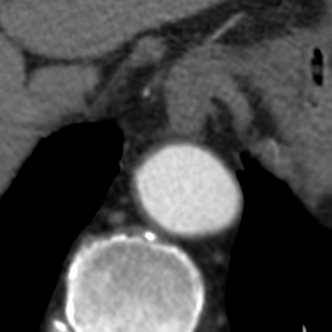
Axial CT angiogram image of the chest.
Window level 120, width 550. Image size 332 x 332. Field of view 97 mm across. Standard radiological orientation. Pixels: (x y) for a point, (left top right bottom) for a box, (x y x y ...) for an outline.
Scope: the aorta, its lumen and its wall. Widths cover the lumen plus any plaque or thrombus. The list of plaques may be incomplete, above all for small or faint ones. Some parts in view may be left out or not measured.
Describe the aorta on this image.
Descending aorta outline (167 145 199 147 229 175 236 189 236 208 224 225 204 231 171 231 143 206 136 173): single lumen, without aneurysm or stenosis, measuring 30 by 25 mm.